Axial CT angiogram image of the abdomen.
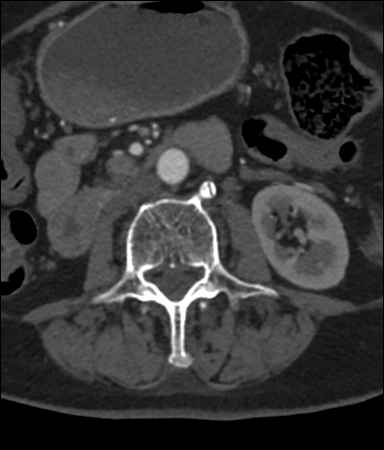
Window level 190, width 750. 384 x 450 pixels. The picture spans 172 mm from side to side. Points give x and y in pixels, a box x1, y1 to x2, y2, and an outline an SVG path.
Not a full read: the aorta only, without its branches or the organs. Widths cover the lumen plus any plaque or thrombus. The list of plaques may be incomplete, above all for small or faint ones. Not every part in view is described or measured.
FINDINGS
Abdominal aorta x1=159 y1=150 x2=185 y2=180: no aneurysm, dissection or stenosis, measuring 14 by 12 mm. Patent lumen: near 310 HU.
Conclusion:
No aneurysm, dissection or stenosis here.